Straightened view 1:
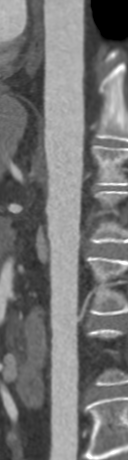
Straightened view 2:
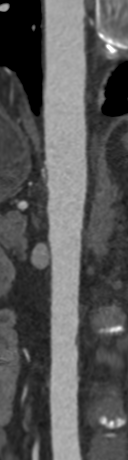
CT angiography: the aorta straightened along its center line, two perpendicular views.
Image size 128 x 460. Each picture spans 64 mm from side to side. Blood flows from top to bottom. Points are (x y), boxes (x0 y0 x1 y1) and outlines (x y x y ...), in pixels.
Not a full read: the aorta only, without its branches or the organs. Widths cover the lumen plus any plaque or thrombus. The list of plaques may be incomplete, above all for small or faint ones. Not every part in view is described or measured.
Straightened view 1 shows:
Aorta from the descending thoracic part to the abdominal part (44 0 84 459): not aneurysmal, dissected or narrowed, up to about 20 mm wide on this picture.
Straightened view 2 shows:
Aorta from the descending thoracic part to the abdominal part (43 0 86 459): single lumen, without aneurysm or stenosis, up to about 20 mm wide on this picture.
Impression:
No aneurysm, dissection or stenosis here.